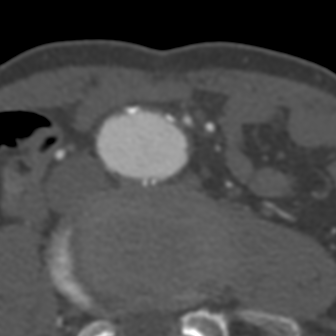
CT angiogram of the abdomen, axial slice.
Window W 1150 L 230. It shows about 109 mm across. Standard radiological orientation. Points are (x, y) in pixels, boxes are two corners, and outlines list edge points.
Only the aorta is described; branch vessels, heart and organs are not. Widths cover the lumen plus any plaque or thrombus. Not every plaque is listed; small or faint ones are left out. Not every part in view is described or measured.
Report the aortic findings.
[{"segment": "abdominal aorta", "location": "(95, 101)-(189, 188)", "finding": "aneurysmal dilatation", "size": "about 30 mm across", "patent lumen": "(143, 146)", "non-calcified plaque or thrombus": "(120, 110), on the right anterior side; (153, 107), on the anterior side", "wall calcification": "(132, 110), on the anterior side"}]